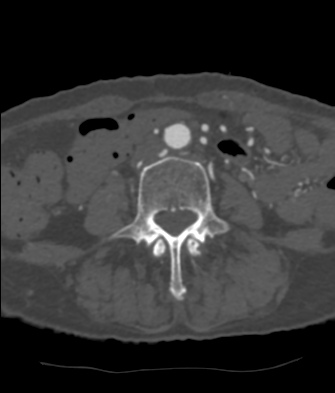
Transverse CT angiography image through the abdomen.
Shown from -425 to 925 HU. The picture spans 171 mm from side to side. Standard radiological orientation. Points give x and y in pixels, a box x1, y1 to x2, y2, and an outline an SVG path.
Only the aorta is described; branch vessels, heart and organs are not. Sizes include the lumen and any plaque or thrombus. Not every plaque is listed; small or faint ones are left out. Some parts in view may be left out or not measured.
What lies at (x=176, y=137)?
Patent lumen of the abdominal aorta.
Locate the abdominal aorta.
x1=164 y1=124 x2=190 y2=147.
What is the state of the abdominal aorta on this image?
Not aneurysmal, dissected or narrowed.
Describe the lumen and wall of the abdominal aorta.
Patent lumen: about 570 HU.
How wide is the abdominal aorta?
Measuring 14 by 12 mm.